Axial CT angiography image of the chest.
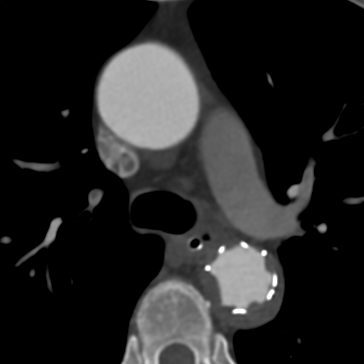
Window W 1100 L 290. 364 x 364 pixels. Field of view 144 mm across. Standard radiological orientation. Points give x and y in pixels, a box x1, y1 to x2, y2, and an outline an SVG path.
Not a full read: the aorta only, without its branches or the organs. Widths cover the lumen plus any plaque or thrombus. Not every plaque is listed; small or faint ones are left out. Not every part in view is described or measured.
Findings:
Ascending aorta x1=97 y1=42 x2=199 y2=149: mildly dilated, 43 x 40 mm.
Descending thoracic aorta x1=204 y1=245 x2=282 y2=324: dissected, with a true and a false lumen, 32 x 31 mm. True lumen: outline M235 245L244 250L253 247L265 259V269L271 273L265 292L260 293L263 299L260 304L241 302L240 305H224L221 302L212 264L219 255L223 257L226 254V249Z, about 480 HU. False lumen: (x=255, y=312), along the posterior wall, near 50 HU. A stent is in place; its struts show as bright spots around the lumen.
Summary:
Mild dilatation of the ascending aorta. Dissection of the descending thoracic aorta. The ascending aorta is spared here and on the rest of the scan: Stanford type B.